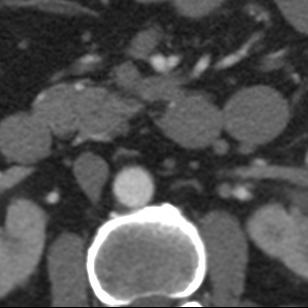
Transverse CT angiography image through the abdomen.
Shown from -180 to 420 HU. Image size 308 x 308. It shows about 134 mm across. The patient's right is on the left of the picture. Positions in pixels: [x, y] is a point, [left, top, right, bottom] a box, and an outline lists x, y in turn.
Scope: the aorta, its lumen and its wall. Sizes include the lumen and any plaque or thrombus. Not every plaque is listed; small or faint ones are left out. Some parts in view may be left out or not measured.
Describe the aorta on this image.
Abdominal aorta: [114, 168, 151, 209]
- finding: not aneurysmal, dissected or narrowed
- size: diameter about 17 mm